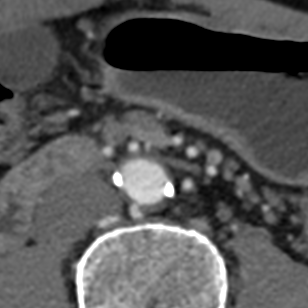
CT angiography of the abdomen, axial slice.
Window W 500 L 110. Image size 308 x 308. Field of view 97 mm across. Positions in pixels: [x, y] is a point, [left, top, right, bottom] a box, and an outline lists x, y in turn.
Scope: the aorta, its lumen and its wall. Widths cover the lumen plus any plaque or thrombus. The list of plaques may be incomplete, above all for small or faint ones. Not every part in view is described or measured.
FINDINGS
Abdominal aorta [116, 162, 173, 208]: single lumen, without aneurysm or stenosis, about 14 mm wide, cut at a slant. Contrast-filled lumen: outline [129, 162, 155, 164, 162, 171, 166, 180, 162, 195, 155, 202, 140, 203, 123, 188, 122, 174], about 250 HU. Wall calcification: [117, 179], along the right wall; [169, 190], on the left side.
Impression:
No aneurysm, dissection or stenosis here. Atherosclerosis, with aortic wall calcification.